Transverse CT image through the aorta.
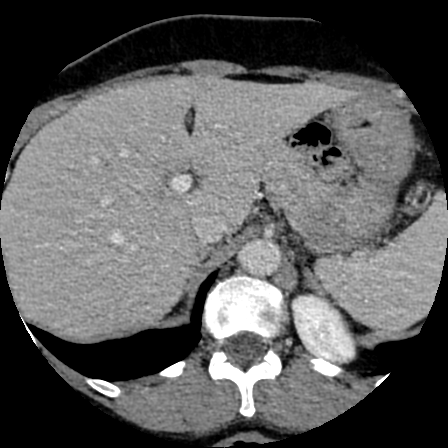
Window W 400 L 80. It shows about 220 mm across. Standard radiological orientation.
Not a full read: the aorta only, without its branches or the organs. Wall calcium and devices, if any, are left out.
Summary:
Contrast-enhanced, venous phase. The aortic blood measures about 160 HU. No aneurysm or dissection.